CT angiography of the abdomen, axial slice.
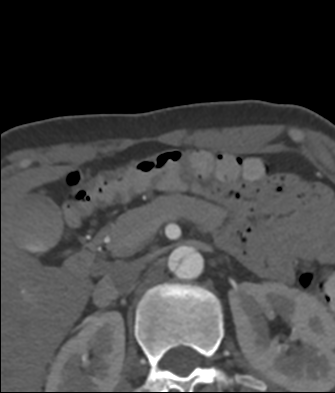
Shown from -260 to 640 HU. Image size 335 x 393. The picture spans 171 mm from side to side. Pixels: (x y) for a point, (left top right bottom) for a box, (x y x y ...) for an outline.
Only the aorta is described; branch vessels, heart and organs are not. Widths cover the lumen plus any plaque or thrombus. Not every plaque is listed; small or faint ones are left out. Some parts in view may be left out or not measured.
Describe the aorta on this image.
Abdominal aorta (169 246 202 278): dissection, diameter about 17 mm. True lumen: outline (191 247 202 258 201 271 195 277 180 278 175 272 177 264 181 262 182 255 190 252), on the left posterior side, near 350 HU. False lumen: outline (185 246 189 248 189 252 180 255 175 270 170 269 170 256), on the right anterior side, about 340 HU.